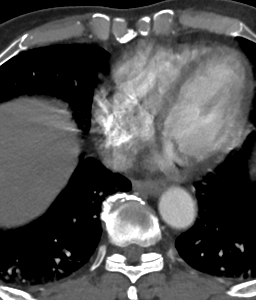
Transverse CT angiogram image through the chest.
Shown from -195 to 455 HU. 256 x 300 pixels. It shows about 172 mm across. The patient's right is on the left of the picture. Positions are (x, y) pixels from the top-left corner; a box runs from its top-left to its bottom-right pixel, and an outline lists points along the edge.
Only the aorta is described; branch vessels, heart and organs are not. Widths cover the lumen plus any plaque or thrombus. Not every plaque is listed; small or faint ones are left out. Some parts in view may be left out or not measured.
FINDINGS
Descending aorta (160, 188)-(193, 227): single lumen, without aneurysm or stenosis, measuring 27 by 23 mm.
Summary:
No aneurysm, dissection or stenosis here.